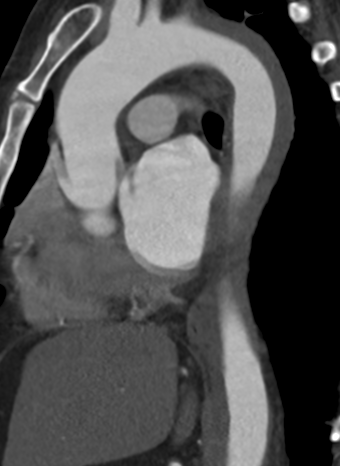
Oblique sagittal (candy-cane) CT angiogram reformat of the thoracic aorta.
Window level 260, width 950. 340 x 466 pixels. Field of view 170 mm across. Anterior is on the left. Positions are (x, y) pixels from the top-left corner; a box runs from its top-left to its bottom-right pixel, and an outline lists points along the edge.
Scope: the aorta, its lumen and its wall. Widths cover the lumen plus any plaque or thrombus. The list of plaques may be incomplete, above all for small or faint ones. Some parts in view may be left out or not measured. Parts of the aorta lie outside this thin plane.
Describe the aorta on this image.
Aorta from the ascending part to the arch outline (178, 10) (210, 13) (250, 29) (272, 50) (282, 77) (232, 84) (222, 72) (208, 66) (178, 66) (152, 80) (119, 111) (114, 123) (119, 154) (63, 154) (56, 115) (60, 94) (73, 69) (91, 48) (103, 41) (109, 25) (136, 18) (171, 17): single lumen, without aneurysm or stenosis, up to about 32 mm wide on this picture. Non-calcified wall material: (164, 19); outline (180, 10) (210, 13) (219, 18) (233, 20) (236, 24) (250, 29) (272, 50) (282, 76) (271, 79) (259, 59) (236, 40) (206, 30) (194, 24) (185, 15) (181, 14) (173, 18) (172, 16).
Aorta from the descending thoracic part to the diaphragm outline (283, 76) (292, 106) (292, 134) (248, 237) (245, 273) (255, 346) (261, 351) (259, 367) (271, 404) (267, 448) (214, 455) (220, 432) (219, 402) (208, 372) (203, 260) (214, 247) (207, 232) (210, 215) (229, 164) (226, 155) (233, 150) (227, 134) (227, 99) (233, 85): non-enhancing wall thickening beside the lumen, up to about 30 mm wide on this picture. Contrast-filled lumen: outline (230, 304) (234, 306) (234, 311) (238, 313) (238, 318) (246, 331) (250, 347) (259, 363) (265, 389) (268, 423) (266, 425) (266, 445) (260, 450) (227, 451) (230, 414) (223, 373) (221, 313); outline (260, 81) (270, 81) (275, 98) (275, 122) (271, 145) (249, 192) (241, 196) (236, 194) (233, 196) (230, 194) (230, 182) (233, 174) (234, 86). Wall thickening: (230, 238); (231, 100).
Aorta (211, 449)-(266, 465): not aneurysmal, dissected or narrowed, cut off-center by this plane. Contrast-filled lumen: (246, 458). Non-calcified wall material: outline (216, 454) (227, 455) (226, 465) (213, 464).